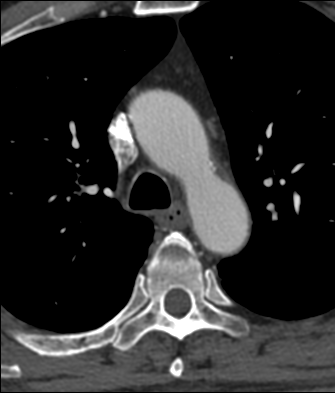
Axial CT angiography image of the upper chest.
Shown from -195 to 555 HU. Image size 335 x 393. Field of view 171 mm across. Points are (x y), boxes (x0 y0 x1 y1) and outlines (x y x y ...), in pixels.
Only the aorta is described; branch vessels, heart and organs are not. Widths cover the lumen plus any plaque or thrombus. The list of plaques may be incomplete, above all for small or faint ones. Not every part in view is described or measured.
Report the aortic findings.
Aortic arch: outline (158 90 183 98 195 110 205 131 207 151 215 160 216 175 236 193 244 207 247 233 232 251 214 251 202 243 194 227 183 182 145 156 131 138 127 111 142 94)
- finding: no aneurysm, dissection or stenosis
- size: seen along its length, about 34 mm in width